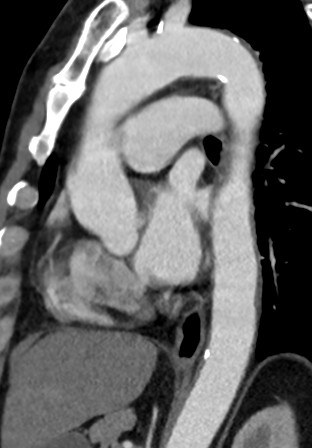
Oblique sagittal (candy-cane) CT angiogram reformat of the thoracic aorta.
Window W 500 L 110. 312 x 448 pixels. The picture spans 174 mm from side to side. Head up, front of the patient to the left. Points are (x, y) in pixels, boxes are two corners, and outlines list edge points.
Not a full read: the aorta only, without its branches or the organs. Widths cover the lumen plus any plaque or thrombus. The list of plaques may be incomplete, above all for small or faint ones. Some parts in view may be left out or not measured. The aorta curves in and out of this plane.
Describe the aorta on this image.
Aorta from the ascending part to the diaphragm (69, 24)-(263, 447): no dissection or stenosis seen; the true width is hard to judge on this cut, greatest width here about 32 mm. Non-calcified plaque or thrombus: (221, 182); (247, 47); (256, 303). Calcified plaque: (160, 28); (207, 354); (222, 79).